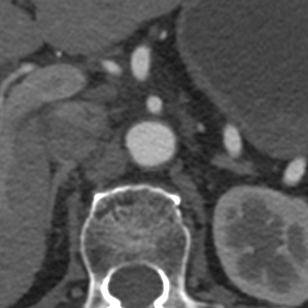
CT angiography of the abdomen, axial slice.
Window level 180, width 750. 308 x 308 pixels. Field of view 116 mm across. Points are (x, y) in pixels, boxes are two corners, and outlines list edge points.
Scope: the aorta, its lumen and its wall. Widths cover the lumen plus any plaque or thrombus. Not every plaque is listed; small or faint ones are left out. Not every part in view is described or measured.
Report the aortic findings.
Abdominal aorta: (126, 123)-(173, 164)
- finding: no aneurysm, dissection or stenosis
- size: 18 x 16 mm